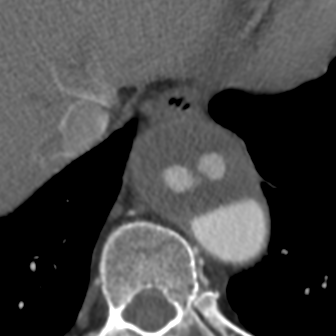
Transverse CT angiogram image through the chest.
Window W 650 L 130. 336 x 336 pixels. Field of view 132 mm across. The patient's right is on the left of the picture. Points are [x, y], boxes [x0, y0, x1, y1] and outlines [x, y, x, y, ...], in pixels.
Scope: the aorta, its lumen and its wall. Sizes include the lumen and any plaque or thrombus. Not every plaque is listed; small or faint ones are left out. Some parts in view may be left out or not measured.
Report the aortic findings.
Descending aorta [136, 118, 264, 261]: dissection, short axis about 39 mm (oblique cut). True lumen: [234, 232], on the left posterior side. False lumen: outline [176, 166, 185, 168, 190, 176, 192, 182, 188, 187, 177, 190, 165, 180, 165, 172], on the right side; outline [212, 154, 221, 159, 223, 165, 219, 177, 212, 177, 200, 166, 201, 161], on the left anterior side. Non-calcified wall material: [181, 142], along the right anterior wall.